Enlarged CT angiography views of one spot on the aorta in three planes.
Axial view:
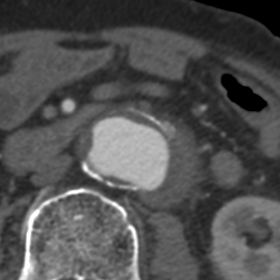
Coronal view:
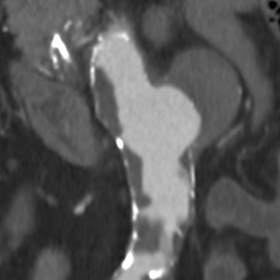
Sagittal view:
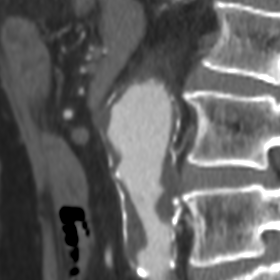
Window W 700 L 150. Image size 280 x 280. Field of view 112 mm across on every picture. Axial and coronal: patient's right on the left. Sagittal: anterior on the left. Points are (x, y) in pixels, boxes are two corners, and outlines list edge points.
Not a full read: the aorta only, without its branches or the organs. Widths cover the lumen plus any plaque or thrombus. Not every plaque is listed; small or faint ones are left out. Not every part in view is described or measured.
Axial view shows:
Abdominal aorta outline (129, 112) (144, 112) (179, 122) (188, 129) (195, 141) (198, 153) (197, 174) (172, 204) (151, 204) (136, 190) (105, 185) (90, 177) (82, 168) (78, 146) (85, 131) (106, 117): aneurysm, 49 x 34 mm. Patent lumen: outline (107, 117) (124, 117) (151, 127) (166, 141) (168, 160) (165, 176) (154, 189) (129, 189) (132, 183) (129, 180) (96, 173) (88, 159) (88, 153) (93, 147) (92, 131) (98, 121), on the right side, near 290 HU. Non-calcified wall material: (86, 143), on the right side; (133, 116), on the anterior side; (182, 162), along the left wall. Calcified plaque: (85, 168), along the right posterior wall.
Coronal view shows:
Abdominal aorta outline (112, 25) (128, 28) (142, 61) (131, 61) (130, 65) (109, 68) (108, 71) (98, 65) (94, 71) (91, 65) (89, 74) (91, 56) (98, 55) (93, 51) (93, 44): not aneurysmal, dissected or narrowed, cut off-center by this plane. Calcified plaque: (96, 49); (124, 36).
Abdominal aorta outline (196, 47) (221, 53) (231, 66) (241, 98) (233, 106) (231, 124) (196, 150) (194, 177) (130, 193) (123, 154) (96, 108) (89, 61) (94, 72) (96, 66) (108, 72) (142, 62) (150, 78) (160, 78) (179, 53): aneurysm, greatest width here about 36 mm. Patent lumen: (159, 123). Non-calcified wall material: (107, 103); (207, 82). Calcified plaque: (92, 70); (119, 143).
Abdominal aorta outline (188, 175) (194, 178) (194, 205) (192, 215) (187, 217) (187, 230) (177, 239) (180, 243) (175, 265) (167, 271) (118, 271) (128, 252) (133, 230) (131, 194) (142, 194) (150, 188) (162, 188) (163, 185) (174, 185) (175, 182) (186, 182): single lumen, without dissection or stenosis; this cut does not show the true width, cut off-center by this plane. Patent lumen: (169, 205). Non-calcified wall material: (150, 235); (182, 228). Calcified plaque: (127, 262); (134, 235); (135, 210).
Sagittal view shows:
Abdominal aorta outline (137, 76) (151, 76) (163, 82) (178, 104) (180, 127) (173, 139) (176, 154) (173, 171) (178, 176) (181, 191) (150, 188) (149, 184) (112, 181) (112, 171) (108, 167) (110, 158) (105, 156) (100, 131) (105, 128) (102, 125) (103, 111) (114, 91): aneurysmal dilatation, only partly in this plane. Patent lumen: (140, 125). Non-calcified wall material: (110, 151); (169, 179). Calcified plaque: (118, 174).
Abdominal aorta outline (117, 182) (181, 192) (185, 209) (180, 214) (180, 227) (175, 230) (173, 239) (176, 248) (174, 269) (134, 269) (129, 266) (124, 257) (123, 213): single lumen, without dissection or stenosis; this cut does not show the true width, cut off-center by this plane. Patent lumen: (157, 252). Non-calcified wall material: (136, 237); (163, 208). Calcified plaque: (140, 269); (172, 264); (174, 220).
Conclusion:
Aneurysm of the abdominal aorta. Calcified and non-calcified wall material.